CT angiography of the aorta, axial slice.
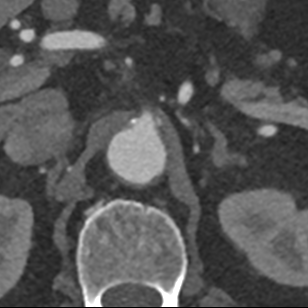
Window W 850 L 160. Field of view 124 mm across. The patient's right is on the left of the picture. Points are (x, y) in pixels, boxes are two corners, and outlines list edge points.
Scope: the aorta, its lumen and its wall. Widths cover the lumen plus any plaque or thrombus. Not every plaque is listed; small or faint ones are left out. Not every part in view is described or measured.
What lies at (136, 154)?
Lumen of the aorta.
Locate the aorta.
(109, 121)-(163, 182).
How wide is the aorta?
24 x 22 mm.
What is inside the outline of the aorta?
Lumen: about 300 HU.
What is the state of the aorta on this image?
No aneurysm, dissection or stenosis.